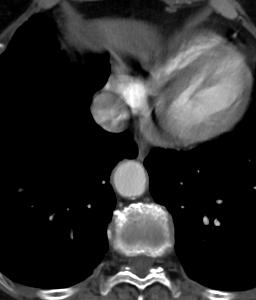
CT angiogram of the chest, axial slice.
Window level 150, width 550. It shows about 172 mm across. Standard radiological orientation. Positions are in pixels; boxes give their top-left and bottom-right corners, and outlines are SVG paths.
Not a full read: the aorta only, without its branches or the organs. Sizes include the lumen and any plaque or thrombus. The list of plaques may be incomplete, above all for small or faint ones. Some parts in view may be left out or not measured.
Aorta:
Descending aorta outline M125 158H133L140 161L146 167L149 174V182L146 189L140 195L133 198H125L118 195L112 189L109 182V174L112 167L118 161Z: no aneurysm, dissection or stenosis, about 27 mm across. Contrast-filled lumen: outline M128 162H136L139 164L145 178L142 191L134 196L132 194H122L118 190L115 182L114 176L117 169Z, about 250 HU. Non-calcified wall material: (x=114, y=171), along the right anterior wall.
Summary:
No aneurysm, dissection or stenosis here. Atherosclerosis, with non-calcified plaque or thrombus.